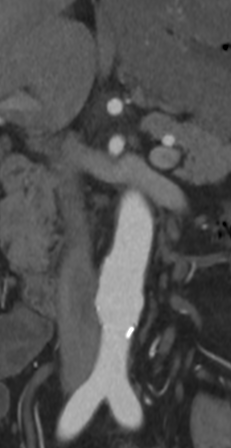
CT angiography of the abdomen, coronal view.
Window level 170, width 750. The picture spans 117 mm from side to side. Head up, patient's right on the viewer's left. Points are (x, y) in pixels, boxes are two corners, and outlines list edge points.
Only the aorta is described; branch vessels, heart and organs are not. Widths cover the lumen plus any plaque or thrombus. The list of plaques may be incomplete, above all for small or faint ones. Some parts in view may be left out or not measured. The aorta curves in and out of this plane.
Findings:
Abdominal aorta outline (131, 193) (138, 193) (151, 220) (151, 236) (139, 289) (142, 304) (133, 333) (127, 341) (125, 353) (126, 381) (135, 398) (108, 398) (107, 396) (79, 398) (75, 393) (90, 378) (102, 349) (103, 326) (95, 307) (95, 301) (100, 288) (104, 263) (115, 245) (123, 200): single lumen, without aneurysm or stenosis, greatest width here about 22 mm. Wall calcification: (131, 329).
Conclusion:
No aneurysm, dissection or stenosis here. Atherosclerosis, with aortic wall calcification.